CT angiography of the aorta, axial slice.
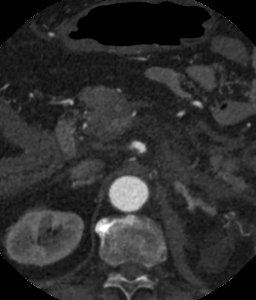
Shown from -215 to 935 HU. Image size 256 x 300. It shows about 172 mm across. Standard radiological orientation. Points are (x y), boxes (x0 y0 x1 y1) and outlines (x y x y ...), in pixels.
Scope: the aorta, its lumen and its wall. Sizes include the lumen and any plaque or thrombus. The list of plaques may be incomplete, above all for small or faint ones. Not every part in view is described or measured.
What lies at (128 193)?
Lumen of the aorta.
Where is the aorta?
(109 175 147 211).
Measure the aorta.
Diameter about 25 mm.
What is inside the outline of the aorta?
Lumen: near 660 HU.
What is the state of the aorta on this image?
No aneurysm, dissection or stenosis.